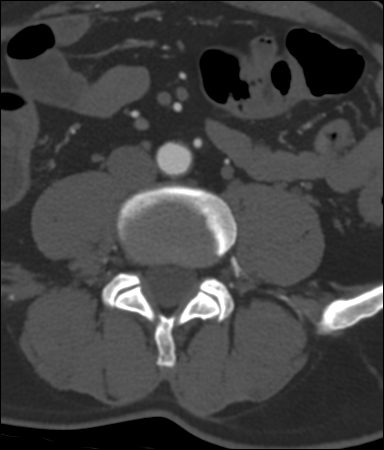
Transverse CT angiography image through the abdomen.
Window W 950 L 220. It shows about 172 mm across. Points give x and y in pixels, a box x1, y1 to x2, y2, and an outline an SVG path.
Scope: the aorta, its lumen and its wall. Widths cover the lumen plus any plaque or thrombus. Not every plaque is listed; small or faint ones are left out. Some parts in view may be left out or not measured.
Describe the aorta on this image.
Abdominal aorta x1=158 y1=138 x2=194 y2=174: not aneurysmal, dissected or narrowed, diameter about 17 mm. Patent lumen: outline M168 143L177 144L189 151L188 167L180 173H167L159 167L158 151Z, near 360 HU. Non-calcified plaque or thrombus: (x=184, y=143), on the left anterior side.